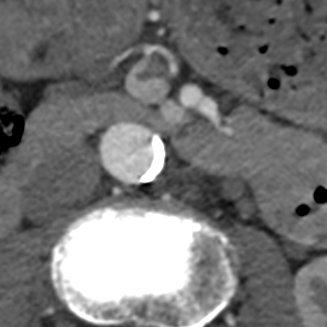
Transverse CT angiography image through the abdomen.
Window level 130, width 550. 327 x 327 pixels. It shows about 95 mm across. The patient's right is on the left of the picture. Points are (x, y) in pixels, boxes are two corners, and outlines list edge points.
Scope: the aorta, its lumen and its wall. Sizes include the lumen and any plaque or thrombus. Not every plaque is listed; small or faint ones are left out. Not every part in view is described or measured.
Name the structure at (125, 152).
Contrast-filled lumen of the abdominal aorta.
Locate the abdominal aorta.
(103, 125)-(164, 181).
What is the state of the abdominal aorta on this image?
Single lumen, without aneurysm or stenosis.
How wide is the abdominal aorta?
19 x 17 mm.
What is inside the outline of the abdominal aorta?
Contrast-filled lumen: outline (115, 125) (139, 125) (154, 131) (144, 141) (149, 145) (148, 151) (153, 152) (153, 160) (142, 175) (136, 176) (136, 181) (120, 179) (103, 162) (103, 137), about 260 HU. Calcified plaque: (158, 163), along the left wall.